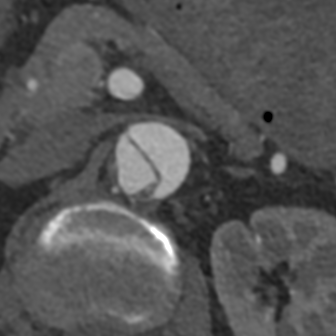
CT angiogram of the abdomen, axial slice.
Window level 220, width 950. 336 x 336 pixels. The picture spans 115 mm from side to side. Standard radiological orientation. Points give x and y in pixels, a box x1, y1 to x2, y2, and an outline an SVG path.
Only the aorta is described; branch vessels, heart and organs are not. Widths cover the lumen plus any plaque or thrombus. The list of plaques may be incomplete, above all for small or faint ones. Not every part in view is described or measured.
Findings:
Abdominal aorta outline M140 122H160L170 126L188 146V170L180 184L162 198H154L144 190L126 192L118 182V140L132 124Z: dissected, with a true and a false lumen, measuring 26 by 25 mm. True lumen: outline M132 124H138L139 130L135 139L129 141L150 165L156 181L147 188L126 192L118 182L116 146Z, on the right side, near 350 HU. False lumen: outline M144 122L170 126L188 146V170L180 184L162 198L153 197L157 182L161 180L159 171L136 145Z, on the left side, about 370 HU.
Summary:
Dissection of the abdominal aorta.